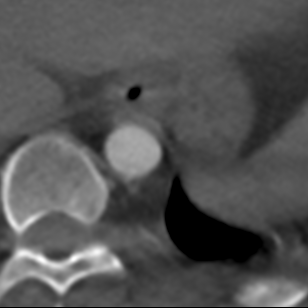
CT angiogram of the aorta, axial slice.
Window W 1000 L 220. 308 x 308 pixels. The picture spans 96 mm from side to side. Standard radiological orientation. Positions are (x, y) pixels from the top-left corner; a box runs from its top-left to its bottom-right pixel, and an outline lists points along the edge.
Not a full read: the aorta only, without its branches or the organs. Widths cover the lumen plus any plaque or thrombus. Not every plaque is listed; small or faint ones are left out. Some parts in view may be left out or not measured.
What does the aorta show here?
Aorta: (107, 127)-(157, 173)
- finding: normal
- size: measuring 16 by 15 mm